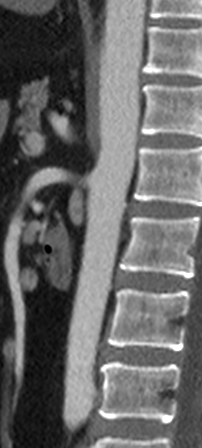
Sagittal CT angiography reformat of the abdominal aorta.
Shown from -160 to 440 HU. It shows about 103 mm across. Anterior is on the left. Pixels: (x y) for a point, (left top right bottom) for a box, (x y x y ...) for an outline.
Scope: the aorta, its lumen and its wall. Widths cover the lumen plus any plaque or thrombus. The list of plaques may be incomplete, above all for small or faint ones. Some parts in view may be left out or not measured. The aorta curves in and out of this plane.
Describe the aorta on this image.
Aorta from the descending thoracic part to the abdominal part outline (108 0 144 0 134 158 93 355 91 407 85 417 65 417 69 333 89 224 92 189 88 176 102 151 99 92): normal, up to about 19 mm wide on this picture.